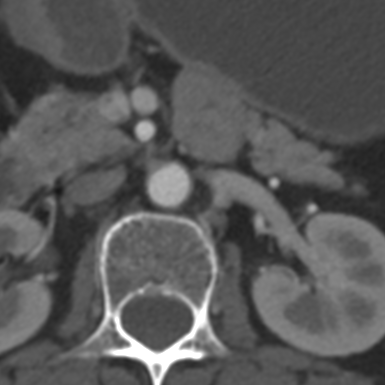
Transverse CT angiogram image through the abdomen.
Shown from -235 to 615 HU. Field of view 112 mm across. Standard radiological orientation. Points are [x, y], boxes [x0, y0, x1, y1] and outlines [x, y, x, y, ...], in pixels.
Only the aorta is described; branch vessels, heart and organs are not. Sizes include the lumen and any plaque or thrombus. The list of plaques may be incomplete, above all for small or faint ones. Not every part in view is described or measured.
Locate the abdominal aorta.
[148, 163, 188, 206].
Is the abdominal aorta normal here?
Unremarkable.
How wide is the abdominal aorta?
Measuring 13 by 12 mm.
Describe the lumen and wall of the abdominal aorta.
Contrast-filled lumen: about 340 HU.